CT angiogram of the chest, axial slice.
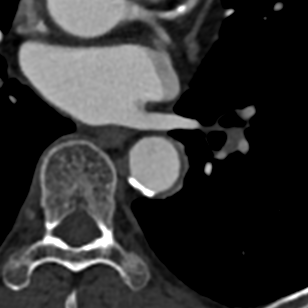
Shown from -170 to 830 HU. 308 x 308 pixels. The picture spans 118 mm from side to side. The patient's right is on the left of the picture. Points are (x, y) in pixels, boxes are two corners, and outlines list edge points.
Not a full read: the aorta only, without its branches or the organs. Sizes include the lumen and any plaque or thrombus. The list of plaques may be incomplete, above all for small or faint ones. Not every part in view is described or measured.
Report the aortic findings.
Descending aorta outline (150, 138) (164, 139) (173, 146) (178, 170) (175, 180) (166, 189) (153, 196) (145, 196) (127, 182) (125, 157) (139, 141): single lumen, without aneurysm or stenosis, 23 x 21 mm. Patent lumen: about 450 HU. Wall calcification: (147, 192), on the right posterior side.